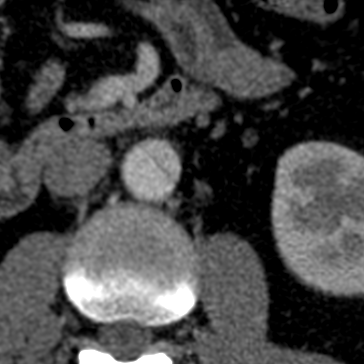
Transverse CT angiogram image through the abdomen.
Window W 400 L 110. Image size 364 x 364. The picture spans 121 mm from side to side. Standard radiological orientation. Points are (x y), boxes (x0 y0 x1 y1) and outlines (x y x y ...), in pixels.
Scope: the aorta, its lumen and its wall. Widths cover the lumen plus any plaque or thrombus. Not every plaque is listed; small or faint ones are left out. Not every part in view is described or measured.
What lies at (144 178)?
False lumen of the abdominal aorta.
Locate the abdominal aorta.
Outline (143 142 164 142 178 161 174 186 156 200 139 198 125 180 127 154).
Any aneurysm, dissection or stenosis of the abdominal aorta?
Dissection.
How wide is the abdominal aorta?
Measuring 20 by 18 mm.
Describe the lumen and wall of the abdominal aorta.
True lumen: outline (146 142 164 142 174 152 178 173 174 174 160 163 155 151 147 151), on the left anterior side, near 150 HU. False lumen: outline (133 150 145 152 164 177 172 178 173 186 162 198 139 198 127 184 125 163 127 154), along the right posterior wall, about 170 HU.